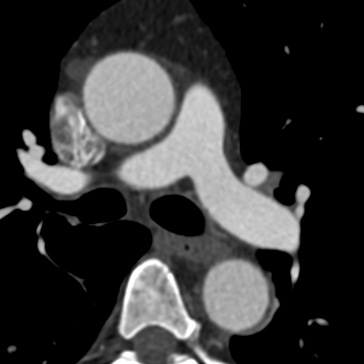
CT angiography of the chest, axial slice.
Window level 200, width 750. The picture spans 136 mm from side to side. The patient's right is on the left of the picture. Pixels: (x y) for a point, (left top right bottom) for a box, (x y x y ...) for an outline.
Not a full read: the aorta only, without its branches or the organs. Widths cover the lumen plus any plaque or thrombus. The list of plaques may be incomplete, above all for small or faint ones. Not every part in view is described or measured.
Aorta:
Ascending aorta (84 53 174 143): no aneurysm, dissection or stenosis, measuring 34 by 34 mm.
Descending aorta (204 259 268 330): not aneurysmal, dissected or narrowed, diameter about 26 mm.
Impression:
No aneurysm, dissection or stenosis here.